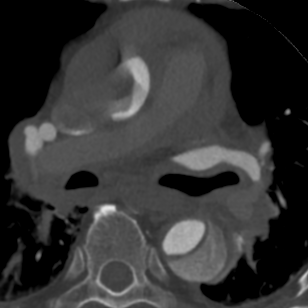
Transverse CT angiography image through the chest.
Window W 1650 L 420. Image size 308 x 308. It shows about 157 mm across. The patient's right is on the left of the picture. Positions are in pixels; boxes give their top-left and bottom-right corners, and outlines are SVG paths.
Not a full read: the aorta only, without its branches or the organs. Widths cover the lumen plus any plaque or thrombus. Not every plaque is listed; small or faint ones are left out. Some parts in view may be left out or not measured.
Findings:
Ascending aorta x1=66 y1=37 x2=156 y2=127: dissection, diameter about 46 mm. True lumen: outline M128 56H139L145 62L149 73V90L144 102L131 117L113 119L109 115V106L114 102L129 98L133 93L134 79L120 67Z, on the left side. False lumen: (x=94, y=80), around most of the circumference, near 50 HU.
Descending thoracic aorta x1=161 y1=210 x2=232 y2=281: dissection, measuring 37 by 36 mm. True lumen: (x=183, y=237), on the right anterior side. False lumen: (x=207, y=259), around most of the circumference, near 270 HU.
Summary:
Dissection of the ascending aorta and descending thoracic aorta. The ascending aorta is involved: Stanford type A.